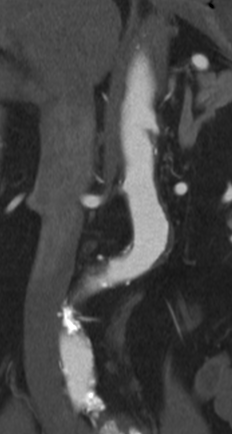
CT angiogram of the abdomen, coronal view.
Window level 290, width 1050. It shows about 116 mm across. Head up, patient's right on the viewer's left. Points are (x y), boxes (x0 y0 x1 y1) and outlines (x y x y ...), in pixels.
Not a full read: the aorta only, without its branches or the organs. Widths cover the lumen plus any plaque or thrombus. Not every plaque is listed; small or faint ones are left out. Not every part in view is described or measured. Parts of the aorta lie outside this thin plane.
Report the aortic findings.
Aorta from the diaphragm to the abdominal part: outline (137 59 147 61 155 97 156 132 148 135 156 149 152 185 170 221 170 251 113 288 92 288 81 282 98 274 90 269 122 259 134 242 121 184 121 113)
- finding: no aneurysm, dissection or stenosis
- size: only partly in this plane
- non-calcified wall material: outline (168 233 172 235 170 251 163 260 159 260 160 253 164 250 168 240)
Abdominal aorta: outline (65 305 73 305 78 312 76 320 92 349 91 376 96 383 92 388 103 405 101 414 88 414 79 408 69 394 62 373 58 372)
- finding: no aneurysm, dissection or stenosis
- size: only partly in this plane
- contrast-filled lumen: (76 357)
- wall calcification: (71 326); (90 395)